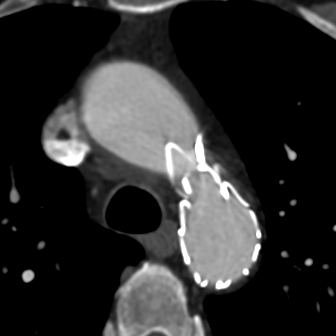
Axial CT angiography image of the upper chest.
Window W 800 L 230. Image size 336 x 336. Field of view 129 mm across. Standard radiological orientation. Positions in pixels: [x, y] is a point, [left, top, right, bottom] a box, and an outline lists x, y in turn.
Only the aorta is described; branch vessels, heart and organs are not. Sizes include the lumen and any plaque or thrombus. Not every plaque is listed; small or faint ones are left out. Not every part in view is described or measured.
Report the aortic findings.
Aortic arch: outline [110, 64, 142, 65, 175, 91, 196, 126, 196, 138, 177, 160, 203, 163, 207, 178, 251, 211, 254, 260, 233, 281, 208, 281, 190, 270, 180, 244, 185, 232, 180, 211, 187, 198, 175, 179, 112, 152, 82, 120, 87, 82]
- finding: single lumen, without dissection or stenosis; this cut does not show the true width
- size: cut lengthwise, about 34 mm wide
- contrast-filled lumen: near 340 HU
Bright stent struts ring the lumen.